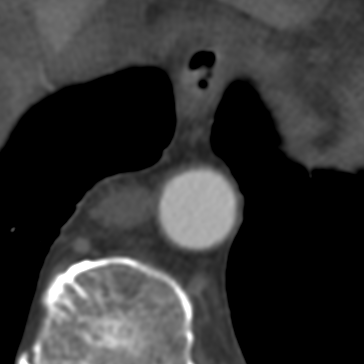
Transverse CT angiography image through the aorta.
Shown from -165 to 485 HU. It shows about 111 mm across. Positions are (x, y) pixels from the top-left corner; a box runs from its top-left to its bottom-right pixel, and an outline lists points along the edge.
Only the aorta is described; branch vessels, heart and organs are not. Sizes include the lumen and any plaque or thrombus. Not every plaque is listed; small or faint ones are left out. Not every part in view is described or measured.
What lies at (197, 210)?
Lumen of the aorta.
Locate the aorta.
(161, 170)-(233, 246).
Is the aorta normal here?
Single lumen, without aneurysm or stenosis.
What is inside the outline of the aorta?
Lumen: near 270 HU.
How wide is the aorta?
About 23 mm across.